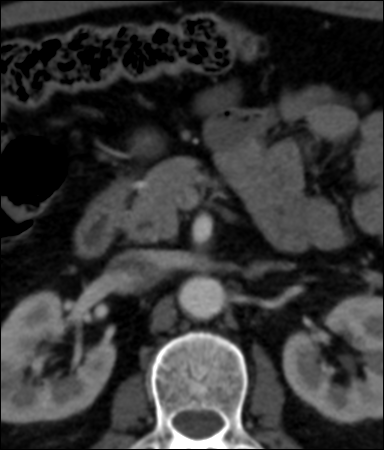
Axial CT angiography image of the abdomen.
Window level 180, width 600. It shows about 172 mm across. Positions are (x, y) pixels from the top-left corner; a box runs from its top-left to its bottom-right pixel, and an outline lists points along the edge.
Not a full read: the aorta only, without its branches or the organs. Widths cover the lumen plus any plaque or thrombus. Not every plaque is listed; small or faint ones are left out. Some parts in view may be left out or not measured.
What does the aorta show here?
Abdominal aorta: outline (193, 278) (212, 279) (222, 288) (224, 303) (209, 317) (195, 317) (180, 303) (182, 288)
- finding: no aneurysm, dissection or stenosis
- size: 20 x 18 mm